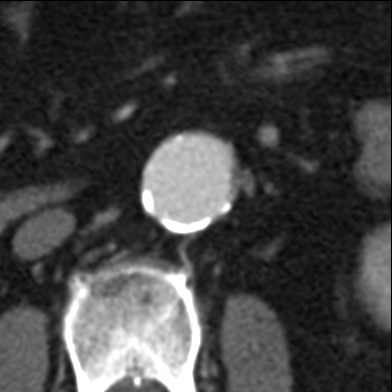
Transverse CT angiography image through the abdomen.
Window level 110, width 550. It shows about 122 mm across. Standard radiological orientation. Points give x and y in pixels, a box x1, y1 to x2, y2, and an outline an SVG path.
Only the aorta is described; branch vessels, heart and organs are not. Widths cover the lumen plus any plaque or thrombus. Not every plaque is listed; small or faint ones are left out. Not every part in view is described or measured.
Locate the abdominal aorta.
x1=142 y1=134 x2=236 y2=232.
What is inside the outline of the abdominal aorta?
Lumen: about 240 HU. Wall calcification: (x=181, y=228), along the right posterior wall; (x=226, y=207), along the left posterior wall.
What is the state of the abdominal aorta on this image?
Dilated; no dissection or stenosis.
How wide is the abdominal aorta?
About 30 mm across.